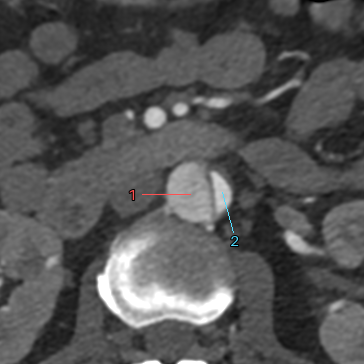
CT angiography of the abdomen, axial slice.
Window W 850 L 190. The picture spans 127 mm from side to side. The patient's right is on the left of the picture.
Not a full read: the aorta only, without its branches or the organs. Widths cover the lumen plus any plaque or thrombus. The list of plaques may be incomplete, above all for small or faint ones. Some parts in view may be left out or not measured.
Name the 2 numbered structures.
1. False lumen of the abdominal aorta.
2. True lumen of the abdominal aorta.
Dissection of the abdominal aorta.